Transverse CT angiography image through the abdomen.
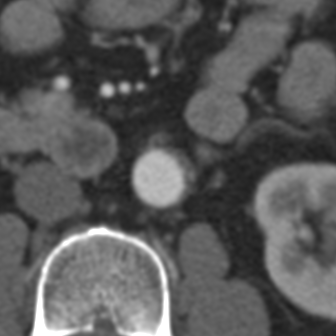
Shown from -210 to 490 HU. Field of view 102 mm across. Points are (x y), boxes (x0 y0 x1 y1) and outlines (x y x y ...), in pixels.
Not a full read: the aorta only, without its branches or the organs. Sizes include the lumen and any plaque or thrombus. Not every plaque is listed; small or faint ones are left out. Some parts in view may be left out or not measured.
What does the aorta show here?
[{"segment": "abdominal aorta", "location": "(135 150 189 202)", "finding": "not aneurysmal, dissected or narrowed", "size": "measuring 17 by 16 mm", "patent lumen": "outline (152 152 165 155 181 171 181 188 167 202 149 200 135 184 139 162)", "non-calcified plaque or thrombus": "(180 162), on the left anterior side, about 90 HU"}]